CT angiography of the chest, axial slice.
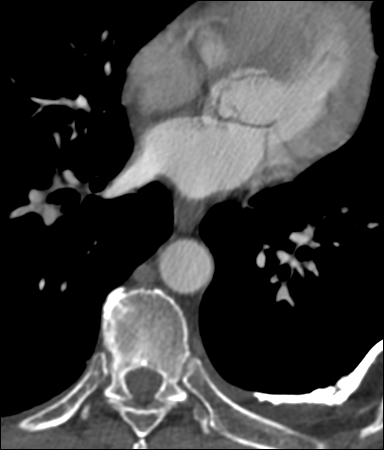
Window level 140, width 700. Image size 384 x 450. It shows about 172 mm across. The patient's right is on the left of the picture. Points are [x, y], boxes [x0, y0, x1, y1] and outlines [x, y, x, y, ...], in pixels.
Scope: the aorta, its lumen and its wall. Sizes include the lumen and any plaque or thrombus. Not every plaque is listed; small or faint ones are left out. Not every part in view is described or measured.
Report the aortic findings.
Descending thoracic aorta outline [178, 242, 195, 243, 209, 258, 207, 278, 194, 290, 180, 291, 162, 275, 164, 255]: not aneurysmal, dissected or narrowed, 22 x 21 mm.